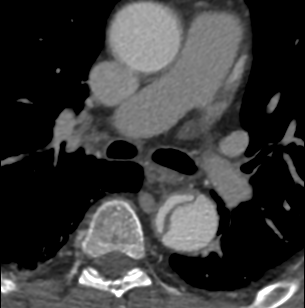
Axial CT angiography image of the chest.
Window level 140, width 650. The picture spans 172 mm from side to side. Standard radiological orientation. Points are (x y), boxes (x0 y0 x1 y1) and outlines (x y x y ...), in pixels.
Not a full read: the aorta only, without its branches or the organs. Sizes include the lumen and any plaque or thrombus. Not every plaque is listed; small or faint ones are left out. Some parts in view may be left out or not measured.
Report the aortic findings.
Ascending aorta outline (136 4 158 6 174 21 178 32 176 51 160 68 138 69 131 67 115 48 113 40 114 24 125 10): borderline calibre; not dissected or narrowed, measuring 38 by 36 mm.
Descending thoracic aorta outline (182 187 195 188 205 193 213 201 219 217 217 234 213 240 199 252 189 254 176 253 167 248 158 239 152 224 152 217 158 202 167 193): dissection, diameter about 38 mm. True lumen: outline (176 195 186 197 190 195 192 198 174 203 164 214 161 231 159 231 156 223 158 212 171 197), on the right anterior side, about 250 HU. False lumen: (192 226), near 250 HU. Non-calcified wall material: outline (165 245 183 250 204 248 199 252 182 254 173 252), along the posterior wall; (188 191), along the anterior wall.
The ascending aorta is spared here and on the rest of the scan: Stanford type B.